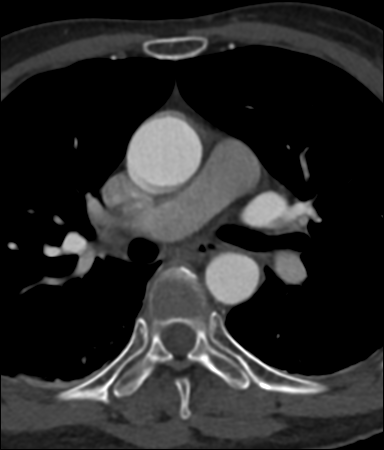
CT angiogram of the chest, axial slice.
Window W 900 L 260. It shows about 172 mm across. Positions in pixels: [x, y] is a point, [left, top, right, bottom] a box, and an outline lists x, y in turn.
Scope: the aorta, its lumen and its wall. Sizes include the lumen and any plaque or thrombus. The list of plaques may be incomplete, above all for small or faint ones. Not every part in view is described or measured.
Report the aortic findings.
Ascending aorta: [128, 113, 201, 191]
- finding: single lumen, without aneurysm or stenosis
- size: about 34 mm across
- lumen: near 440 HU
Descending thoracic aorta: [206, 252, 258, 303]
- finding: no aneurysm, dissection or stenosis
- size: 24 x 23 mm